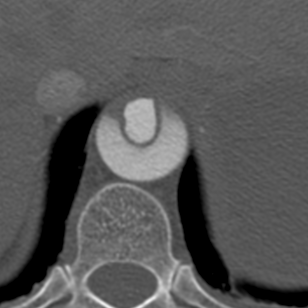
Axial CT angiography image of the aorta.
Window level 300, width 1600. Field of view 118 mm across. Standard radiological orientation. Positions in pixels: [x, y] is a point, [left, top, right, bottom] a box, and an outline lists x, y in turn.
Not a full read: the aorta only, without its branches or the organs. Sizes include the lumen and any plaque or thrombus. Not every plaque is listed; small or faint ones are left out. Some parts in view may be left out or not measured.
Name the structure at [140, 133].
True lumen of the aorta.
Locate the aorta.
[96, 97, 188, 181].
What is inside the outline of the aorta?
True lumen: outline [137, 97, 149, 97, 155, 109, 154, 138, 144, 144, 137, 144, 124, 131, 124, 107], on the anterior side. False lumen: [169, 143], near 540 HU.
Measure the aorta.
35 x 31 mm.
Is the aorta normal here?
Dissected, with a true and a false lumen.